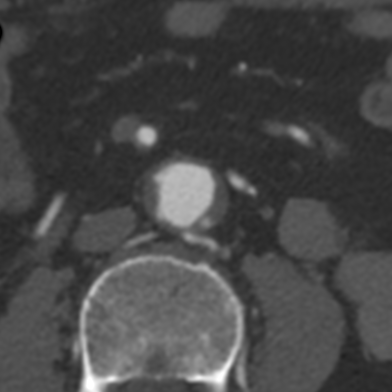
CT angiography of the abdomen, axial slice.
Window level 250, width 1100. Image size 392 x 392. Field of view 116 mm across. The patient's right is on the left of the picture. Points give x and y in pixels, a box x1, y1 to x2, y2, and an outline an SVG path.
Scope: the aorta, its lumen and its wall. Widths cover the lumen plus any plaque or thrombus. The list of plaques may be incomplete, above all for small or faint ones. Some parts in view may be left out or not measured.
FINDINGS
Abdominal aorta x1=142 y1=164 x2=227 y2=235: no aneurysm, dissection or stenosis, about 20 mm wide, cut at a slant. Contrast-filled lumen: outline M170 164L203 166L216 183L211 203L188 226H177L156 214L163 192L158 189L156 176Z, near 480 HU. Non-calcified wall material: outline M150 171L157 181V208L151 214L142 207V179Z, along the right wall; outline M218 184L227 190V198L223 212L212 221L206 212Z, on the left side.
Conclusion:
No aneurysm, dissection or stenosis here. Non-calcified plaque or thrombus.